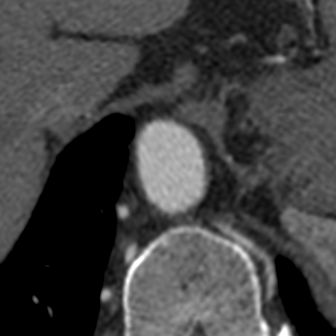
CT angiogram of the aorta, axial slice.
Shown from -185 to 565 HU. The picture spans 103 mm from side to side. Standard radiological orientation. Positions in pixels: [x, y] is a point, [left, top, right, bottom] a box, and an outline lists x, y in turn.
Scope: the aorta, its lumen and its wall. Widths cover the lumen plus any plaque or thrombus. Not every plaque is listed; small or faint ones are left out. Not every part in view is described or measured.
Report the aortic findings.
Aorta: [140, 124, 202, 209]
- finding: not aneurysmal, dissected or narrowed
- size: short axis about 19 mm (oblique cut)
- patent lumen: about 320 HU